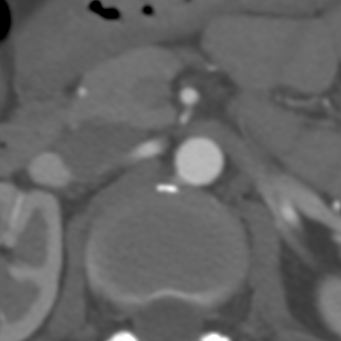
Transverse CT angiogram image through the abdomen.
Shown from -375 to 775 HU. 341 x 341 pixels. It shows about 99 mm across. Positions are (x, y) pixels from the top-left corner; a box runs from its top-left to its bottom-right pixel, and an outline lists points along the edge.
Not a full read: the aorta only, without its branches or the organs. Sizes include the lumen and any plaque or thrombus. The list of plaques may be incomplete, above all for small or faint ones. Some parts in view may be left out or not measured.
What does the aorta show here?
Abdominal aorta (177, 138)-(222, 183): normal, 14 x 13 mm. Lumen: near 450 HU.